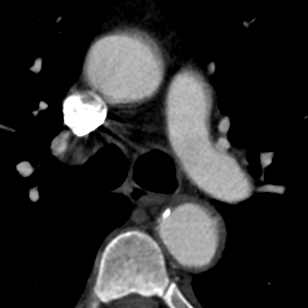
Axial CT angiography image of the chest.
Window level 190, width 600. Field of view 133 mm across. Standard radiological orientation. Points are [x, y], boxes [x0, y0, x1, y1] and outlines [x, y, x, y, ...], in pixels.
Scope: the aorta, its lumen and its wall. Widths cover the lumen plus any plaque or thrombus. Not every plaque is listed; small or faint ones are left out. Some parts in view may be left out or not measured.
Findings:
Ascending aorta [87, 35, 161, 101]: single lumen, without aneurysm or stenosis, about 31 mm across.
Descending aorta [155, 197, 224, 268]: non-enhancing thickening of the wall, measuring 32 by 27 mm. Lumen: outline [190, 203, 198, 205, 210, 219, 215, 220, 215, 250, 210, 260, 201, 266, 180, 263, 169, 252, 157, 229, 158, 223, 169, 216, 171, 209], 75% of the cross-section, near 290 HU. Wall thickening: outline [184, 197, 199, 197, 205, 200, 224, 223, 221, 252, 213, 263, 211, 258, 218, 241, 216, 220, 210, 218, 198, 204, 190, 202, 174, 207, 174, 203], on the left anterior side. Wall calcification: [167, 212], on the right anterior side.
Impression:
Non-enhancing wall thickening of the descending aorta. Aortic wall calcification.